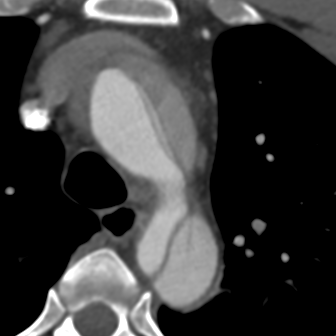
Transverse CT angiography image through the upper chest.
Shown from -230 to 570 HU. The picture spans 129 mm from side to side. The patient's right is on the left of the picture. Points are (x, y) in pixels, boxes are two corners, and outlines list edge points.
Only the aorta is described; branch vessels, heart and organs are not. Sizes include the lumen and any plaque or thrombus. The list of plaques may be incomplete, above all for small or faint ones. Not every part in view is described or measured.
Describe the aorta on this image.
Aortic arch outline (111, 53) (141, 53) (161, 62) (194, 120) (195, 157) (183, 175) (182, 193) (213, 240) (215, 271) (208, 287) (184, 305) (165, 301) (137, 262) (137, 243) (160, 205) (158, 187) (117, 162) (78, 113) (81, 75): partly dissected, seen along its length, about 37 mm in width. True lumen: outline (106, 69) (121, 69) (141, 84) (157, 112) (167, 97) (181, 111) (166, 142) (182, 172) (186, 209) (150, 275) (137, 262) (137, 243) (162, 196) (152, 179) (132, 174) (92, 132) (92, 88), near 340 HU. False lumen: outline (191, 217) (198, 218) (209, 231) (215, 245) (215, 269) (209, 284) (197, 298) (183, 305) (173, 305) (162, 298) (155, 281) (167, 264) (174, 245) (174, 234), near 280 HU.